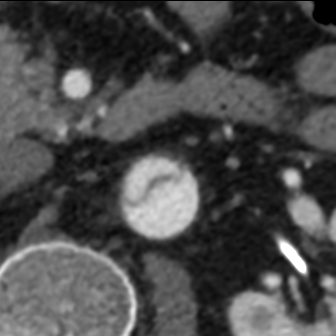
Transverse CT angiogram image through the abdomen.
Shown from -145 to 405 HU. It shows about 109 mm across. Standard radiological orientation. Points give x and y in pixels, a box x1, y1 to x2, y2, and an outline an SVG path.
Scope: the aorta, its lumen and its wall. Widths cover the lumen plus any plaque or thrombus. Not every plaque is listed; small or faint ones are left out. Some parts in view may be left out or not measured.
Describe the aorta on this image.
Abdominal aorta x1=127 y1=159 x2=197 y2=235: dissection, diameter about 24 mm. True lumen: outline M145 159H165L174 164L176 170L151 177L141 195L132 200L127 195V179Z, on the right anterior side. False lumen: outline M184 173L193 179L197 195V206L189 222L170 235L142 233L127 218V208L155 199L171 183L176 184Z, along the left posterior wall, about 290 HU.